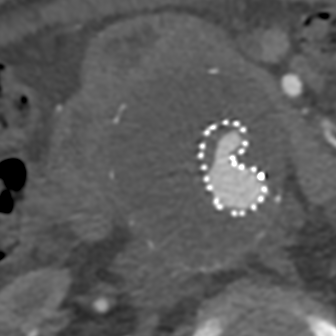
Transverse CT angiogram image through the abdomen.
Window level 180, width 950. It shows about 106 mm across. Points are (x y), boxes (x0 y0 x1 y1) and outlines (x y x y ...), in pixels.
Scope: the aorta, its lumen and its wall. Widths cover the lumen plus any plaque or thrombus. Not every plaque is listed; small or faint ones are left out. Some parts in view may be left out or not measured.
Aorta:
Abdominal aorta (103 61 292 269): aneurysmal dilatation, 66 x 59 mm. Contrast-filled lumen: outline (228 133 234 139 226 144 228 151 219 156 224 168 234 172 243 170 246 178 255 181 249 202 239 208 220 207 206 177 214 164 218 141), on the left posterior side, near 370 HU. Non-calcified wall material: (153 160), nearly circumferential, near 30 HU. A stent is in place; its struts show as bright spots around the lumen.
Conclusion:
Aneurysm of the abdominal aorta. Non-calcified plaque or thrombus.